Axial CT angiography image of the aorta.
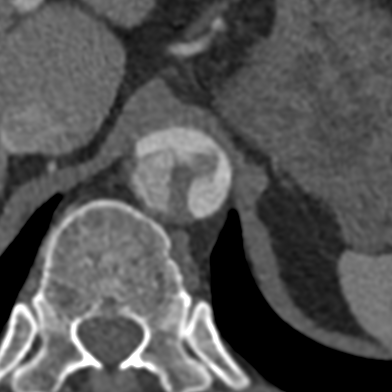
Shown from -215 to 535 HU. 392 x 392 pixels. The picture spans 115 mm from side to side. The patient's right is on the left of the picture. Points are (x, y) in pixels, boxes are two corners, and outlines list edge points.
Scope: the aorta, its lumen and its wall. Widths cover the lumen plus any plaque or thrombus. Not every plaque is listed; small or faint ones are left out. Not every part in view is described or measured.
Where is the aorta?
(132, 126)-(230, 218).
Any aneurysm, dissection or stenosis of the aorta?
Dissection.
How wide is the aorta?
30 x 27 mm.
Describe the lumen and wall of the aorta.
True lumen: (152, 176), on the right side, about 190 HU. False lumen: outline (172, 126) (202, 132) (228, 161) (230, 184) (223, 200) (204, 216) (192, 213) (187, 195) (195, 180) (213, 179) (219, 159) (216, 150) (209, 154) (195, 152) (191, 161) (174, 159) (173, 163) (151, 159) (149, 154) (142, 158) (137, 151) (142, 137), along the left anterior wall, near 280 HU. Non-calcified plaque or thrombus: outline (212, 152) (217, 157) (214, 172) (195, 179) (186, 195) (191, 216) (163, 216) (161, 212) (167, 209) (169, 197) (169, 170) (174, 162) (191, 162) (195, 153), on the left posterior side, about 60 HU.